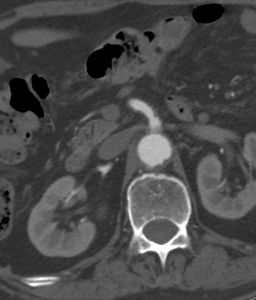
CT angiography of the aorta, axial slice.
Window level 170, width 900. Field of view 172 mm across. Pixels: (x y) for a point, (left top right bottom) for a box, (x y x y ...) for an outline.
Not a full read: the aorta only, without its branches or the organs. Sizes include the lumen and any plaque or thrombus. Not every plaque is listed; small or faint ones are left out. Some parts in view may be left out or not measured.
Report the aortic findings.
Aorta: outline (148 131 162 131 173 143 172 157 164 165 156 168 150 168 143 165 136 156 136 145 141 137)
- finding: no aneurysm, dissection or stenosis
- size: about 26 mm across
- lumen: (153 149), about 370 HU